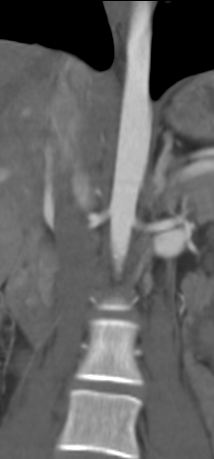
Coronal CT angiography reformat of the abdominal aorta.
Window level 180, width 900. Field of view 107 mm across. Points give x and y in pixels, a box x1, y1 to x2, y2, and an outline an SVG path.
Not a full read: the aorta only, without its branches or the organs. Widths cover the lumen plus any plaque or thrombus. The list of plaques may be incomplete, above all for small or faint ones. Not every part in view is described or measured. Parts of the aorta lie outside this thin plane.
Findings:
Aorta from the diaphragm to the abdominal part outline M135 12L148 15L150 132L145 169L134 205L135 224L130 228L122 261H117L111 241L110 215L107 211L114 189L127 76V45Z: unremarkable, greatest width here about 16 mm.
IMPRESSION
Normal aorta here.